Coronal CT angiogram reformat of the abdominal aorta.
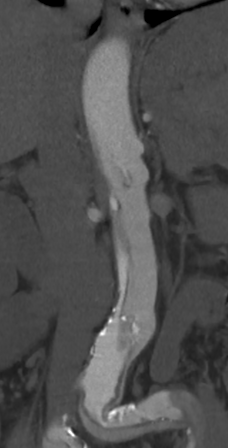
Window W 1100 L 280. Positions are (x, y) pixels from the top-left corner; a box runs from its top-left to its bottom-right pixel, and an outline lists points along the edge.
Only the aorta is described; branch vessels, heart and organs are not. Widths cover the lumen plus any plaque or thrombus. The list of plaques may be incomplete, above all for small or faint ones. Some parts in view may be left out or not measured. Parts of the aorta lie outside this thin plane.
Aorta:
Aorta from the diaphragm to the abdominal part outline (114, 37) (128, 46) (128, 108) (148, 173) (143, 191) (157, 266) (155, 321) (125, 370) (120, 400) (109, 408) (79, 408) (89, 348) (119, 298) (109, 189) (82, 102) (89, 58) (98, 44): dissected, with a true and a false lumen. True lumen: outline (117, 238) (135, 268) (127, 273) (125, 291) (131, 316) (128, 354) (121, 360) (114, 397) (107, 408) (85, 408) (79, 380) (95, 351) (95, 339) (104, 336) (106, 323) (115, 319) (112, 313) (119, 298), near 390 HU. False lumen: (109, 112), near 330 HU. Calcified plaque: (104, 331).
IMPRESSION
Dissection of the aorta. Calcified plaque.